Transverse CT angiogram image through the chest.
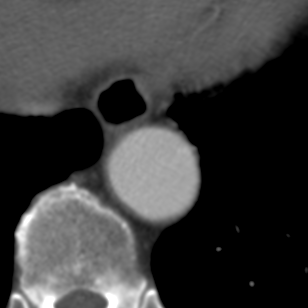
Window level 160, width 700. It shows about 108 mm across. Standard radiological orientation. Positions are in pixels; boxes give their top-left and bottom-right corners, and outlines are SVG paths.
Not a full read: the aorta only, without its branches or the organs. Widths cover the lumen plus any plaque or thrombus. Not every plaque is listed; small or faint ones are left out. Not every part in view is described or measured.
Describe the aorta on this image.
Descending aorta: x1=110 y1=129 x2=196 y2=218
- finding: mild dilatation
- size: 33 x 30 mm